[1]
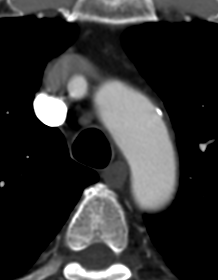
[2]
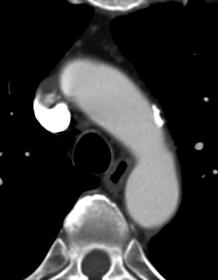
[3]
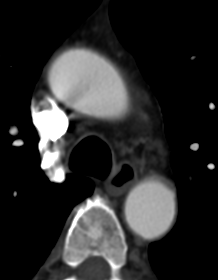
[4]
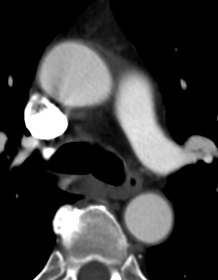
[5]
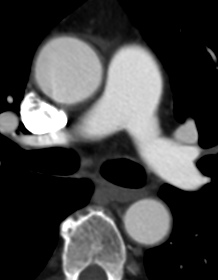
Consecutive axial CT angiogram images running from head to feet.
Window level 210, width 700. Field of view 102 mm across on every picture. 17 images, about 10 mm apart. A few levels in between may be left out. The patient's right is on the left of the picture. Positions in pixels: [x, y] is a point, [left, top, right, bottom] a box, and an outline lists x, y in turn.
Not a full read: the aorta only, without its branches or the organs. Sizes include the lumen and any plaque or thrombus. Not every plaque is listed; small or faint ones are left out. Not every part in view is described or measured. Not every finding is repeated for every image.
Image 5. Ascending aorta outline [56, 39, 78, 40, 91, 50, 101, 63, 100, 85, 85, 100, 55, 101, 39, 84, 36, 76, 37, 61, 42, 50]: single lumen, without aneurysm or stenosis, about 31 mm across. Descending thoracic aorta outline [139, 200, 156, 200, 167, 211, 167, 233, 154, 243, 138, 242, 125, 229, 126, 210]: no aneurysm, dissection or stenosis, about 21 mm across.
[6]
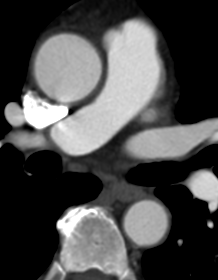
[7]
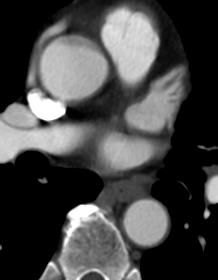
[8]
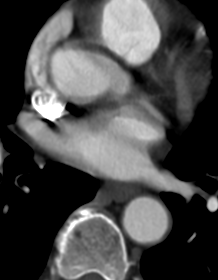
Image 6. Ascending aorta outline [61, 33, 72, 33, 83, 37, 95, 49, 100, 61, 100, 72, 95, 84, 84, 95, 72, 100, 61, 100, 49, 95, 37, 83, 33, 72, 37, 49, 49, 37]: no aneurysm, dissection or stenosis, measuring 31 by 31 mm. Descending thoracic aorta outline [143, 200, 156, 202, 167, 215, 166, 230, 155, 243, 151, 244, 136, 244, 123, 227, 126, 213, 136, 202]: single lumen, without aneurysm or stenosis, measuring 21 by 20 mm.
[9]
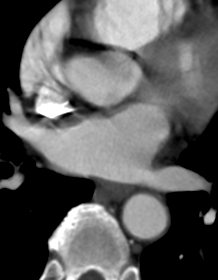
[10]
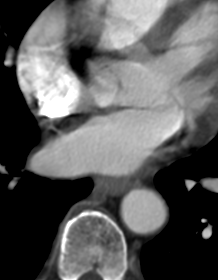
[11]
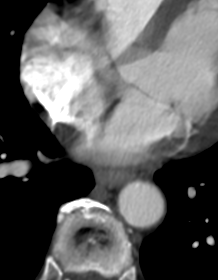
Image 9. Descending thoracic aorta outline [138, 194, 154, 197, 166, 213, 166, 225, 153, 237, 135, 236, 123, 222, 123, 209, 126, 203]: not aneurysmal, dissected or narrowed, 22 x 20 mm.
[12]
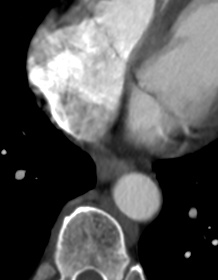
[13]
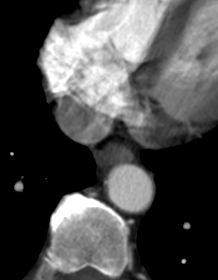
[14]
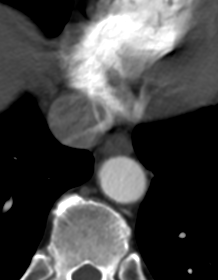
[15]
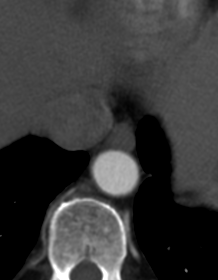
Image 15. Descending thoracic aorta outline [108, 151, 124, 152, 137, 167, 137, 180, 127, 193, 108, 193, 93, 177, 93, 164, 100, 154]: no aneurysm, dissection or stenosis, diameter about 21 mm.
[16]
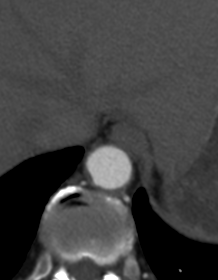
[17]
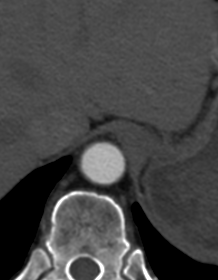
Image 16. Aorta outline [101, 146, 115, 146, 121, 149, 130, 161, 130, 177, 120, 187, 106, 189, 88, 180, 86, 174, 88, 156]: not aneurysmal, dissected or narrowed, 22 x 20 mm.
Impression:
No aneurysm, dissection or stenosis on these images. Atherosclerosis, with calcified plaque and non-calcified plaque or thrombus.